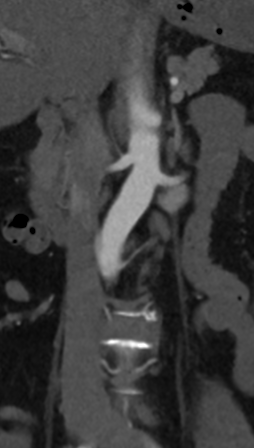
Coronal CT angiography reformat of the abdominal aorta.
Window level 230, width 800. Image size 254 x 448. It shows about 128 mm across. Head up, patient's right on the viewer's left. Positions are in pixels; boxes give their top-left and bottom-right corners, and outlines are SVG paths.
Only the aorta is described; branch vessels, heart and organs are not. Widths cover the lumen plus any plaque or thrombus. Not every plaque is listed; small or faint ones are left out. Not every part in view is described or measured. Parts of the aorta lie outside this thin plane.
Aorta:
Aorta from the diaphragm to the abdominal part outline M130 96H141L148 109L160 117L152 131L157 138V166L166 178L153 188L148 204L124 238L116 272L104 275L96 247L109 211L134 166L122 159L129 152L132 138Z: normal, cut off-center by this plane.
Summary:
Normal aorta here.